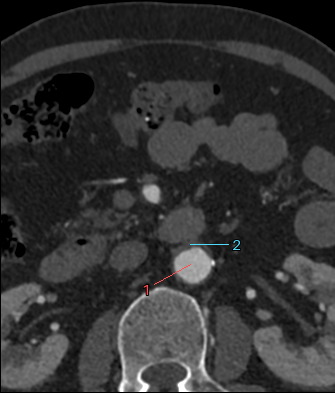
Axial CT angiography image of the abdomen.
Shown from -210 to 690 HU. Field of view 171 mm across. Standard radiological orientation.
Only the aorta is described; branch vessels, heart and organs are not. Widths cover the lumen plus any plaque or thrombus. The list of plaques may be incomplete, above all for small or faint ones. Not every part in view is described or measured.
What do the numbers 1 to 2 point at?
1. Contrast-filled lumen of the abdominal aorta.
2. Non-calcified wall material in the abdominal aorta.
No aneurysm, dissection or stenosis here. Atherosclerosis, with calcified and non-calcified wall material.